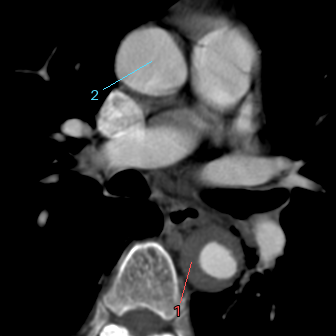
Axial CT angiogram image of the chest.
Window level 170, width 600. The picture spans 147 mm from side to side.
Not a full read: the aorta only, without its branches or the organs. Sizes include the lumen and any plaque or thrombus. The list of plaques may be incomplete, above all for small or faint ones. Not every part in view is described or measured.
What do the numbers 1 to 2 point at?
1. Wall thickening in the descending thoracic aorta.
2. Lumen of the ascending aorta.
Non-enhancing wall thickening of the descending thoracic aorta.